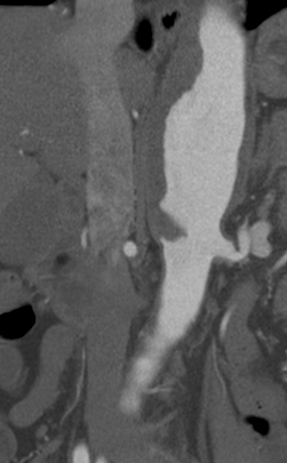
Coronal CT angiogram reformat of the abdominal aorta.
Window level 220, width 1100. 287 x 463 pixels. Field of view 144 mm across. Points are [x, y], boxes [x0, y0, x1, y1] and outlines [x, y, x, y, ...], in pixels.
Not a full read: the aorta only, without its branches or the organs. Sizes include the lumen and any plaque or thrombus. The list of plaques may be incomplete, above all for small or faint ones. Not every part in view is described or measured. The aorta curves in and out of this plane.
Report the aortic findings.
Aorta from the diaphragm to the abdominal part: outline [210, 5, 226, 5, 243, 44, 242, 109, 244, 124, 249, 125, 248, 157, 218, 229, 238, 254, 235, 260, 214, 256, 210, 262, 166, 264, 151, 212, 148, 125, 171, 87, 179, 47]
- finding: aneurysmal
- size: up to about 50 mm wide on this picture
- patent lumen: [190, 143]
- non-calcified wall material: [183, 82]; [222, 218]; [243, 153]
Abdominal aorta: outline [186, 263, 209, 263, 202, 297, 181, 335, 168, 342, 155, 357, 156, 362, 148, 380, 138, 382, 135, 380, 137, 361, 153, 351, 151, 340, 155, 339, 159, 331, 157, 327, 163, 305, 161, 297, 167, 265, 185, 265]
- finding: no aneurysm, dissection or stenosis
- size: up to about 20 mm wide on this picture